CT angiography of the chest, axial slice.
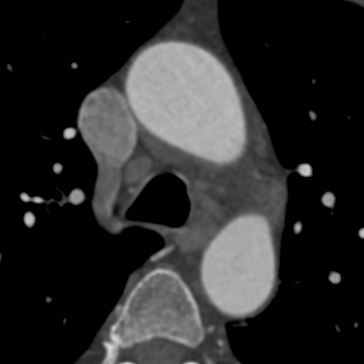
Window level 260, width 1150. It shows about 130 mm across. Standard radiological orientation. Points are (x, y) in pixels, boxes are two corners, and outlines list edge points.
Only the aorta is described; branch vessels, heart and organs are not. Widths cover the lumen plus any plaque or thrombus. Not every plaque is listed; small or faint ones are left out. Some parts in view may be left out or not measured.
FINDINGS
Ascending aorta outline (162, 42) (190, 43) (208, 51) (233, 80) (246, 130) (244, 147) (234, 161) (214, 163) (168, 144) (148, 131) (126, 105) (128, 70) (142, 51): slightly wide (borderline), with no dissection or stenosis, about 35 mm wide, cut at a slant.
Descending thoracic aorta outline (244, 214) (260, 214) (268, 222) (274, 252) (274, 281) (268, 296) (253, 311) (245, 315) (230, 315) (207, 296) (202, 283) (202, 261) (205, 249) (215, 235) (234, 218): single lumen, without aneurysm or stenosis, short axis about 26 mm (oblique cut). Lumen: about 450 HU.
Summary:
Borderline calibre of the ascending aorta.